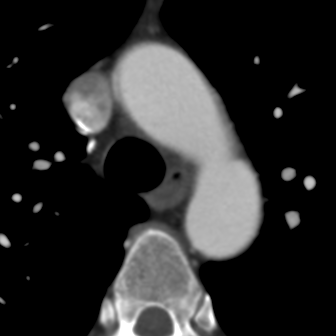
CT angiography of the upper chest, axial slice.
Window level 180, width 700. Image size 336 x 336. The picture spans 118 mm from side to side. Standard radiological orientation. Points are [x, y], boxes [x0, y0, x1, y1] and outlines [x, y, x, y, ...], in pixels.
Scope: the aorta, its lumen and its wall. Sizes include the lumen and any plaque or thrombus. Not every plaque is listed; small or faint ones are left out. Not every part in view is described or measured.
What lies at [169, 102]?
Contrast-filled lumen of the aortic arch.
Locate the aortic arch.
Outline [145, 43, 169, 47, 193, 65, 214, 95, 231, 143, 231, 155, 254, 175, 258, 189, 256, 229, 233, 254, 208, 256, 192, 244, 186, 231, 186, 215, 196, 191, 200, 166, 191, 157, 150, 136, 114, 94, 114, 72, 118, 64, 129, 51].
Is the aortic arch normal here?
Unremarkable.
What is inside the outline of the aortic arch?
Contrast-filled lumen: about 330 HU.
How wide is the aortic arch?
Cut lengthwise, about 28 mm wide.